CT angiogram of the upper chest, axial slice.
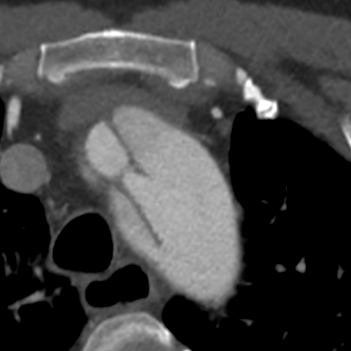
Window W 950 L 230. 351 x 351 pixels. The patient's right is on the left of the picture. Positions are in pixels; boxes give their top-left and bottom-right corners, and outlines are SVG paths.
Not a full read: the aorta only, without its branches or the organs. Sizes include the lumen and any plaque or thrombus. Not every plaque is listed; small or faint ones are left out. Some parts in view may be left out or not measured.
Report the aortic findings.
Aortic arch x1=83 y1=105 x2=239 y2=301: dissection. True lumen: (x=115, y=159), about 380 HU. False lumen: outline M86 151L113 175L112 179L105 175L88 179L83 174V168L90 165L85 158Z; (x=201, y=233).